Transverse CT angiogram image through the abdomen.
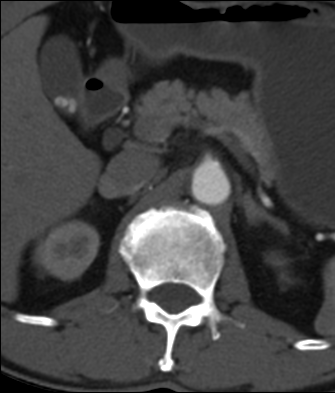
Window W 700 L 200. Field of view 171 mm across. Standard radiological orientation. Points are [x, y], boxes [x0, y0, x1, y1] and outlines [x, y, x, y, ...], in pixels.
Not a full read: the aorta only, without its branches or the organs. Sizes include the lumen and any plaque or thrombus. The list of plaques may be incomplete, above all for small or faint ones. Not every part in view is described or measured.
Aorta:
Abdominal aorta outline [204, 162, 215, 164, 226, 177, 228, 193, 220, 202, 201, 201, 193, 192, 194, 174]: not aneurysmal, dissected or narrowed, measuring 22 by 18 mm. Lumen: about 320 HU.
IMPRESSION
No aneurysm, dissection or stenosis here.